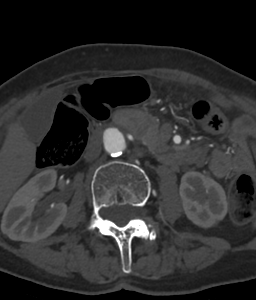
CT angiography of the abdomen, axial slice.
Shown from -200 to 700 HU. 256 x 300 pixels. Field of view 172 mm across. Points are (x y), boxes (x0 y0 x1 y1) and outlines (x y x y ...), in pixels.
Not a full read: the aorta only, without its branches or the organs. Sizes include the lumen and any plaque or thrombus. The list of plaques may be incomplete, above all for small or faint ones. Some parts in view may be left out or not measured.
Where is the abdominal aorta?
(105 129 126 156).
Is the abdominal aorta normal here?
Single lumen, without aneurysm or stenosis.
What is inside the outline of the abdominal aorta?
Patent lumen: outline (108 129 116 129 121 134 124 146 120 150 110 152 106 149 105 132), about 400 HU. Calcified plaque: (117 154), along the posterior wall.
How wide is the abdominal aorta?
About 15 mm wide, cut at a slant.